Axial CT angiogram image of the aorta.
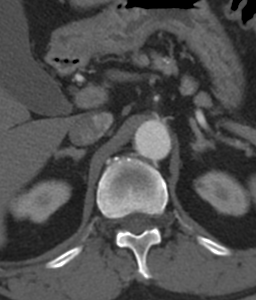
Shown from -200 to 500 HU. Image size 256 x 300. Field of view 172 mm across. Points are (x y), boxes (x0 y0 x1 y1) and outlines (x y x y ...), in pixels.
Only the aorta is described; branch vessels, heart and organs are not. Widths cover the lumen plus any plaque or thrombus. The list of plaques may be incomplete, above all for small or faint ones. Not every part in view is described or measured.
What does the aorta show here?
Aorta (134 121 170 160): mildly dilated, measuring 27 by 24 mm. Lumen: about 270 HU.